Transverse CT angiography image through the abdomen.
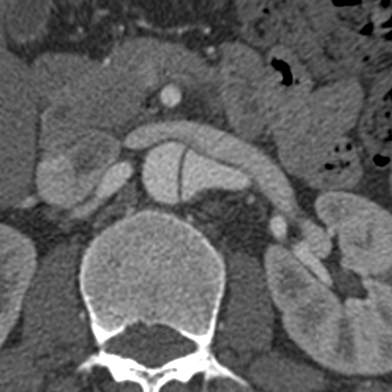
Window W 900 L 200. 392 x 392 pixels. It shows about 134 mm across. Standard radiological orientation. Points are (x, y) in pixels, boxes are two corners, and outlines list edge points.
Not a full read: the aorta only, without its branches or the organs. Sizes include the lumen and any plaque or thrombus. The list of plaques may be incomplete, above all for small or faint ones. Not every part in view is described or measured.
Findings:
Abdominal aorta (140, 142)-(225, 202): dissected, with a true and a false lumen, measuring 29 by 19 mm. True lumen: (200, 172), along the left wall, near 330 HU. False lumen: outline (166, 142) (182, 145) (176, 170) (176, 202) (157, 200) (147, 190) (151, 182) (144, 181) (145, 159) (154, 148), along the right wall, near 330 HU.
Summary:
Dissection of the abdominal aorta.